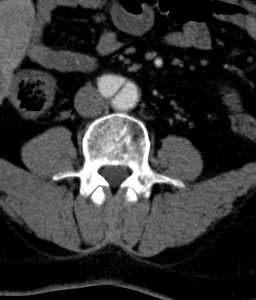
Axial CT angiogram image of the abdomen.
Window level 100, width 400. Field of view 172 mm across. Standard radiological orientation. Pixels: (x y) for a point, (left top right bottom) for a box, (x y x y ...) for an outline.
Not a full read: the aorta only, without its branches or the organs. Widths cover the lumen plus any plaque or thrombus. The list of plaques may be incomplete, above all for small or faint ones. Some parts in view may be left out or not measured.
FINDINGS
Abdominal aorta (98 75 137 110): dissected, with a true and a false lumen, short axis about 20 mm (oblique cut). True lumen: (108 84), along the right anterior wall. False lumen: (124 105), along the left posterior wall, near 190 HU.
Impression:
Dissection of the abdominal aorta.